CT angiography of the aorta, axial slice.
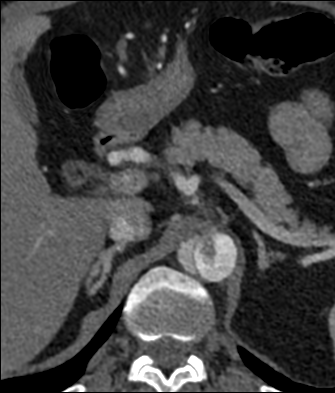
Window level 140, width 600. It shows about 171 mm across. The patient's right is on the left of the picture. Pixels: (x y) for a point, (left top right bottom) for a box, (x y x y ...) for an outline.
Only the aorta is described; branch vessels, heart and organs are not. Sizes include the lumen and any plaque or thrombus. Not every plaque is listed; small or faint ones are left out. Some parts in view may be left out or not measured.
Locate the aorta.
(179 227 237 281).
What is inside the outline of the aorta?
True lumen: outline (189 240 193 241 192 248 189 250 192 259 190 262 194 267 193 272 179 260 181 245), on the right side. False lumen: (223 259), along the left posterior wall, about 260 HU. Non-calcified plaque or thrombus: outline (209 227 217 227 228 233 226 235 216 232 211 236 215 250 212 260 205 258 200 252 203 244 190 238 199 229), along the anterior wall.
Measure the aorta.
30 x 27 mm.
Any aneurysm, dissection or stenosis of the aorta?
Dissection, with two lumens.